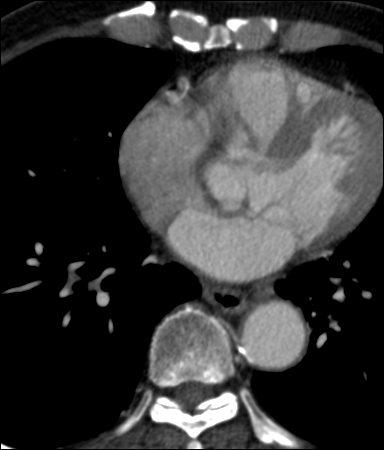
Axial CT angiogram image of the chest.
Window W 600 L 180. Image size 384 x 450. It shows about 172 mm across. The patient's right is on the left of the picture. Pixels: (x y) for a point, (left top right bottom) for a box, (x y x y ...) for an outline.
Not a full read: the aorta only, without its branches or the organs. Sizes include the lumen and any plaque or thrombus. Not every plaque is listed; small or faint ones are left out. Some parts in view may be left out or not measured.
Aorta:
Descending thoracic aorta outline (269 303 284 303 290 306 297 313 303 328 303 341 299 353 289 363 281 366 249 363 237 350 248 318 260 306): single lumen, without aneurysm or stenosis, about 29 mm across. Patent lumen: about 260 HU. Wall calcification: (241 350), along the right posterior wall.
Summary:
No aneurysm, dissection or stenosis here. Aortic wall calcification.